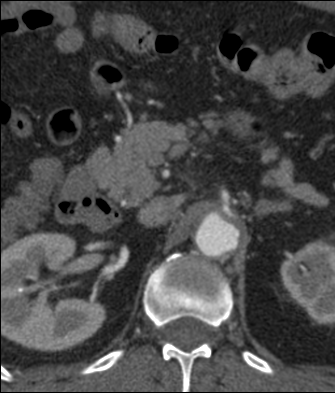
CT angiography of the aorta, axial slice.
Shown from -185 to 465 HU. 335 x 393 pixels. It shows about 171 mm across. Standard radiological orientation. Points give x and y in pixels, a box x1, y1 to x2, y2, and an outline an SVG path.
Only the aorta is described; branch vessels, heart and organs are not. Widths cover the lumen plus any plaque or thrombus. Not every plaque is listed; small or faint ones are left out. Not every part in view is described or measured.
FINDINGS
Aorta x1=193 y1=208 x2=243 y2=254: single lumen, without aneurysm or stenosis, diameter about 25 mm. Lumen: (x=215, y=236). Non-calcified plaque or thrombus: (x=198, y=223), along the right anterior wall; (x=233, y=220), on the left anterior side.
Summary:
No aneurysm, dissection or stenosis here. Non-calcified plaque or thrombus.